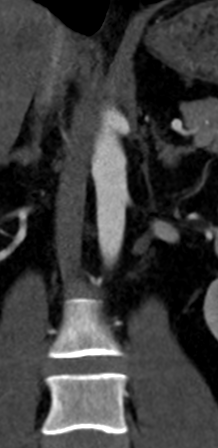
Coronal CT angiogram reformat of the abdominal aorta.
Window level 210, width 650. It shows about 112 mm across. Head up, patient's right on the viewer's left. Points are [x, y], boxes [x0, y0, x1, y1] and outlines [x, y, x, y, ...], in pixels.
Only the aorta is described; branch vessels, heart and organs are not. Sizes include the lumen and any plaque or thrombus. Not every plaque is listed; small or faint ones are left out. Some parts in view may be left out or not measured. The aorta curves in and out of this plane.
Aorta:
Abdominal aorta [92, 109, 128, 257]: unremarkable, up to about 17 mm wide on this picture.
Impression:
Normal aorta here.